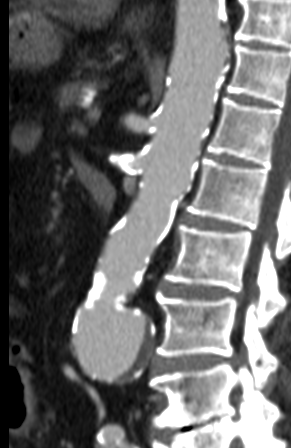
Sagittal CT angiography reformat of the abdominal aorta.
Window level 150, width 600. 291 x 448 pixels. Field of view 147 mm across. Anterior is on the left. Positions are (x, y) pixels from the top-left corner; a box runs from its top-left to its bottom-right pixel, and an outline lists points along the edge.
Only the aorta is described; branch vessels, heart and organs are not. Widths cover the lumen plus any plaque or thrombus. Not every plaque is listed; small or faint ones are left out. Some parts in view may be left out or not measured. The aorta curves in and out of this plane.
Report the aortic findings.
Aorta from the descending thoracic part to the abdominal part outline (178, 0) (224, 0) (230, 65) (217, 91) (209, 131) (199, 144) (190, 188) (176, 206) (169, 230) (149, 256) (138, 290) (126, 297) (102, 295) (89, 289) (110, 230) (129, 213) (139, 194) (139, 153) (154, 136) (146, 132) (151, 127) (149, 115) (168, 90): wider than usual in the abdominal part, up to about 28 mm wide on this picture. Non-calcified plaque or thrombus: (224, 26), near 60 HU. Wall calcification: (95, 290); (138, 277); (158, 111); (174, 206); (221, 79); (223, 15).
Abdominal aorta (72, 291)-(155, 384): aneurysmal, up to about 38 mm wide on this picture. Contrast-filled lumen: outline (101, 296) (111, 296) (116, 311) (130, 308) (135, 316) (141, 313) (145, 316) (144, 336) (137, 354) (127, 370) (116, 379) (111, 376) (98, 379) (95, 372) (90, 376) (90, 370) (80, 364) (72, 342) (73, 334) (80, 329) (82, 309) (92, 310). Non-calcified plaque or thrombus: (143, 354). Wall calcification: (74, 327); (95, 291); (119, 307); (137, 312); (153, 329).